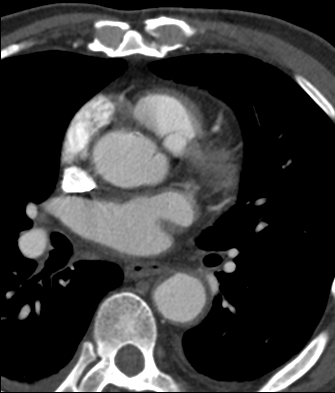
Transverse CT angiography image through the chest.
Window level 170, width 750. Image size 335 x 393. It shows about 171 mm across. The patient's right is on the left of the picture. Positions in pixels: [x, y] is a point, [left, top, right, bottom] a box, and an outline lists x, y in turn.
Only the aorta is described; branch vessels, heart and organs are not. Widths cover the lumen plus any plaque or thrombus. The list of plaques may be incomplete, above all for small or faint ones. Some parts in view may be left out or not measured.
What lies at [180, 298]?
Patent lumen of the descending aorta.
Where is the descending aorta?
Outline [174, 266, 194, 267, 201, 271, 209, 282, 209, 306, 201, 317, 190, 323, 170, 321, 161, 315, 156, 307, 155, 285, 157, 279, 164, 271].
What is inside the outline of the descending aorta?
Patent lumen: outline [179, 272, 197, 279, 201, 283, 205, 295, 201, 309, 191, 319, 185, 321, 165, 317, 155, 300, 157, 287], taking 70% of the vessel's area, about 280 HU. Wall thickening: [189, 271], on the left anterior side.
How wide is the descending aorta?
Measuring 30 by 29 mm.
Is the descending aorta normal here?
Non-enhancing wall thickening beside the lumen.